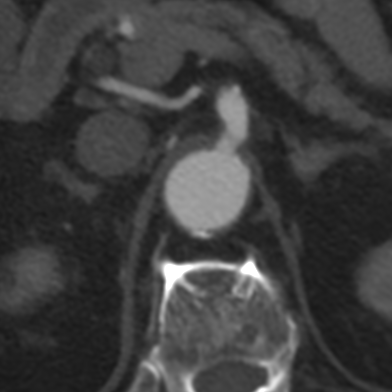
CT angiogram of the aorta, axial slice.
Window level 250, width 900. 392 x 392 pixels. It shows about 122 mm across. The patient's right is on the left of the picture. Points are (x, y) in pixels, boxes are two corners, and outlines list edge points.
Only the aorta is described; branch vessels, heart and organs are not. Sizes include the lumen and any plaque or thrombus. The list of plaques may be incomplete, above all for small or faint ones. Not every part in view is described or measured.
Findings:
Aorta (166, 144)-(248, 235): single lumen, without aneurysm or stenosis, about 26 mm across.
Summary:
No aneurysm, dissection or stenosis here.